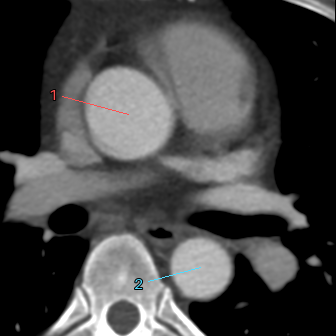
Transverse CT angiography image through the chest.
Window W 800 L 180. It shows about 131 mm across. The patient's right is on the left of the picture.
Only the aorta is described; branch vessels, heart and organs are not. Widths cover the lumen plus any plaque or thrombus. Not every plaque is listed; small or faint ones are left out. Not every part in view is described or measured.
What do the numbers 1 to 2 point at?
1. Contrast-filled lumen of the ascending aorta.
2. Contrast-filled lumen of the descending thoracic aorta.
Borderline calibre of the ascending aorta.